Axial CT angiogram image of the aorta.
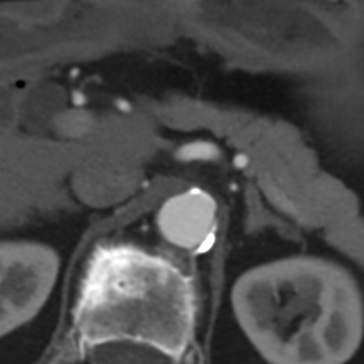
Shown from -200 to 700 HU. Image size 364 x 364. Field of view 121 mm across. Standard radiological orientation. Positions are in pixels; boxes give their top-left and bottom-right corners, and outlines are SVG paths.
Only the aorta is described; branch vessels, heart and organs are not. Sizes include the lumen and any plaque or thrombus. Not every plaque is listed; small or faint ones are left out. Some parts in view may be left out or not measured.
FINDINGS
Aorta outline M190 185H197L214 200L220 214V235L216 243L200 255H179L163 243L156 215L170 197Z: no aneurysm, dissection or stenosis, 23 x 21 mm. Lumen: outline M202 191L216 204L214 220L198 238L197 245L185 249L169 243L156 224L159 210L178 193L198 195Z. Wall calcification: (x=195, y=191), along the anterior wall; (x=209, y=242), along the left posterior wall.
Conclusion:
No aneurysm, dissection or stenosis here. Atherosclerosis, with aortic wall calcification.